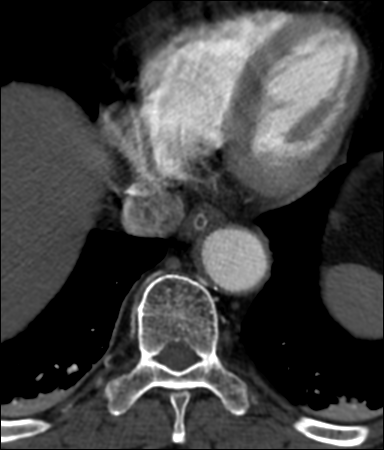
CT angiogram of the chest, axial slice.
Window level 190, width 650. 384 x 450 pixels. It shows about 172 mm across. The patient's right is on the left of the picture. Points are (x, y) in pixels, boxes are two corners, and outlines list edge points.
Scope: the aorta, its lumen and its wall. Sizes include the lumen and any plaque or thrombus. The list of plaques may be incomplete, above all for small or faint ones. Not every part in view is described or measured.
Findings:
Descending aorta outline (225, 230) (249, 234) (258, 241) (263, 251) (264, 271) (248, 287) (237, 290) (216, 287) (210, 284) (198, 269) (198, 251) (201, 245) (216, 231): no aneurysm, dissection or stenosis, diameter about 29 mm. Non-calcified plaque or thrombus: outline (198, 253) (203, 255) (203, 263) (206, 264) (214, 284) (210, 284) (201, 275) (198, 269), along the right wall.
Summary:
No aneurysm, dissection or stenosis here. Non-calcified plaque or thrombus.